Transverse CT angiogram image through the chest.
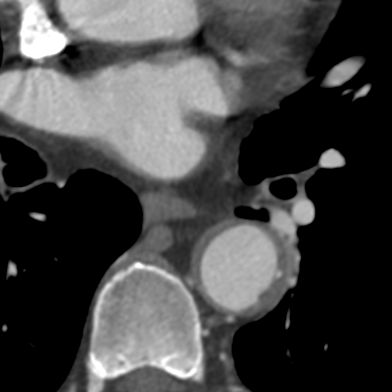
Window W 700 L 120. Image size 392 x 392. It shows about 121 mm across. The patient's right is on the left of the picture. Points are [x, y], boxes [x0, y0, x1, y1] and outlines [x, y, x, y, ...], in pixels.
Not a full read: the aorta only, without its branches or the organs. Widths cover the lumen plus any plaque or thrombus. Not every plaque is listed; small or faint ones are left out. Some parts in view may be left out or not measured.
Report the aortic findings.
[{"segment": "descending aorta", "location": "[193, 223, 288, 309]", "finding": "single lumen, without aneurysm or stenosis", "size": "diameter about 28 mm", "patent lumen": "outline [237, 225, 254, 225, 265, 232, 277, 250, 277, 265, 270, 285, 257, 295, 256, 303, 244, 309, 226, 309, 206, 294, 199, 268, 210, 241], near 250 HU", "non-calcified plaque or thrombus": "[197, 262], on the right side; [279, 278], on the left side"}]